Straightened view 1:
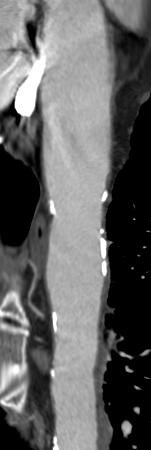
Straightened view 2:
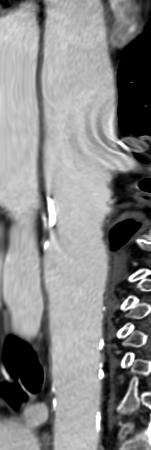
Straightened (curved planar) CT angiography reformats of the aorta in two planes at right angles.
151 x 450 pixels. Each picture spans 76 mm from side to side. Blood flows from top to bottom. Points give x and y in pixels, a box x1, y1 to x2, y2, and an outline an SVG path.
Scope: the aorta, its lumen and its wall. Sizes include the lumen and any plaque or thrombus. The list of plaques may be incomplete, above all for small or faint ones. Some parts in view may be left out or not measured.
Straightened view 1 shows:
Aorta from the ascending part to the descending thoracic part x1=40 y1=0 x2=113 y2=449: mildly dilated in the descending part. Non-calcified plaque or thrombus: outline M99 345L102 346L103 355L98 366L103 374L100 377L103 385L100 392L105 402L97 406L93 369Z; outline M106 274L111 275L113 279L108 285L111 293L106 298H102Z. Calcified plaque: (x=52, y=209); (x=53, y=373); (x=54, y=318); (x=103, y=245); (x=104, y=196); (x=104, y=270).
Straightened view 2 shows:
Aorta from the ascending part to the descending thoracic part x1=40 y1=0 x2=131 y2=449: wider than usual in the descending part. Non-calcified plaque or thrombus: (x=105, y=234). Calcified plaque: (x=51, y=208); (x=54, y=402); (x=98, y=418).
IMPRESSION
Mild dilatation of the descending thoracic aorta. Atherosclerosis, with calcified and non-calcified wall material.